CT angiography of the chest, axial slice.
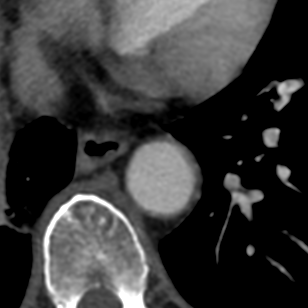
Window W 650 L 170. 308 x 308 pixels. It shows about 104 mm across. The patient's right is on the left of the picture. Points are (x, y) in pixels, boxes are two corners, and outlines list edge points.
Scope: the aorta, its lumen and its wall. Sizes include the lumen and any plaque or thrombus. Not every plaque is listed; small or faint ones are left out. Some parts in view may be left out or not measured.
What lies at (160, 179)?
Lumen of the descending thoracic aorta.
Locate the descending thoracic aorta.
Outline (153, 143) (173, 145) (190, 168) (192, 189) (188, 199) (173, 212) (144, 208) (129, 189) (129, 169) (135, 156).
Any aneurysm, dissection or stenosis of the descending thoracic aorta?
Single lumen, without aneurysm or stenosis.
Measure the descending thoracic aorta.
About 23 mm across.
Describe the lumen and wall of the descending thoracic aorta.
Lumen: near 250 HU.